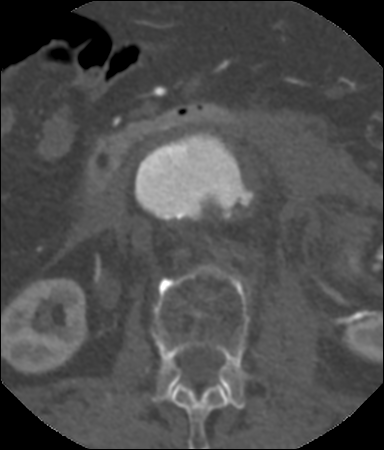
Transverse CT angiogram image through the abdomen.
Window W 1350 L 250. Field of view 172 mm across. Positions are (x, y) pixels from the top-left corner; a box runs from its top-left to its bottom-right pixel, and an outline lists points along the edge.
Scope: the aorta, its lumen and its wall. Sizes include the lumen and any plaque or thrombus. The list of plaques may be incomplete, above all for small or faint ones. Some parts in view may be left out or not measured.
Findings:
Abdominal aorta (135, 129)-(251, 218): aneurysm, about 37 mm wide, cut at a slant. Patent lumen: near 460 HU. Calcified plaque: (179, 215), on the right posterior side.
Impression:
Aneurysm of the abdominal aorta. Aortic wall calcification.